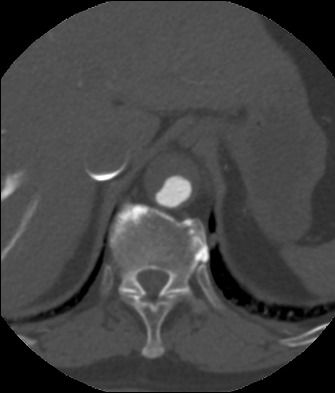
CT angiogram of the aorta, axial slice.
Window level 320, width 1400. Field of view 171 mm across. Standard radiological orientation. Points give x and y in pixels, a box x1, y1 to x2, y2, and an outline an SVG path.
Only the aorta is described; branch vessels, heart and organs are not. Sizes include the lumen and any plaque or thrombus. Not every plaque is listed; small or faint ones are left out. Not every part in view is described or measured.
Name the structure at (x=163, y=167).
False lumen of the aorta.
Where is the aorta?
x1=144 y1=153 x2=199 y2=209.
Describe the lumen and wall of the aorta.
True lumen: outline M171 176H181L187 179L192 190L189 197L175 207L159 205L155 198L156 193Z, on the posterior side. False lumen: (x=163, y=167), nearly circumferential, near 40 HU.
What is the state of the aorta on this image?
Dissection.
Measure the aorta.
Measuring 29 by 29 mm.